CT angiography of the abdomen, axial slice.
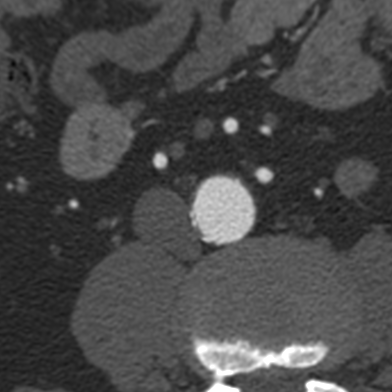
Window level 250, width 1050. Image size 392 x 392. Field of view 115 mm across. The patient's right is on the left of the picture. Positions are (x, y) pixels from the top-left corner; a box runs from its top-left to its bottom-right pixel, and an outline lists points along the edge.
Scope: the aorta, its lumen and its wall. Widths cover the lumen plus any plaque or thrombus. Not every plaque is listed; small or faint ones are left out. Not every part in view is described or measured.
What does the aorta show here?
Abdominal aorta: outline (212, 177) (240, 179) (252, 200) (250, 227) (233, 242) (221, 242) (218, 246) (204, 244) (192, 223) (196, 193)
- finding: no aneurysm, dissection or stenosis
- size: measuring 21 by 18 mm